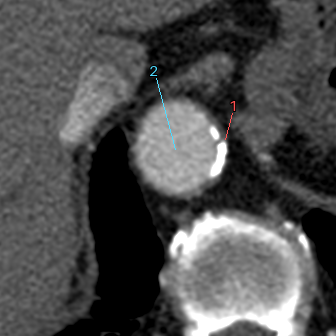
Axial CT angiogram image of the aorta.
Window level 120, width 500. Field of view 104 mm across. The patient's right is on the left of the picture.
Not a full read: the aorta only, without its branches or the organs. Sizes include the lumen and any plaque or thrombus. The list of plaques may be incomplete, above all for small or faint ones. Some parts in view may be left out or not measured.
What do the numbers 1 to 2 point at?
1. Wall calcification in the aorta.
2. Contrast-filled lumen of the aorta.
Mild dilatation of the aorta. Calcified and non-calcified wall material.